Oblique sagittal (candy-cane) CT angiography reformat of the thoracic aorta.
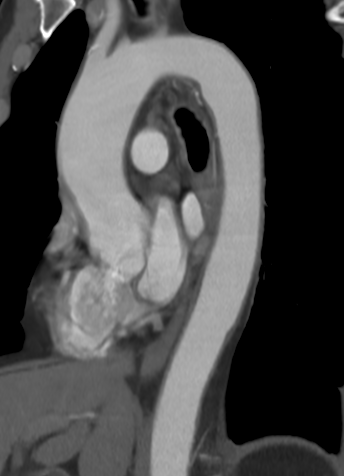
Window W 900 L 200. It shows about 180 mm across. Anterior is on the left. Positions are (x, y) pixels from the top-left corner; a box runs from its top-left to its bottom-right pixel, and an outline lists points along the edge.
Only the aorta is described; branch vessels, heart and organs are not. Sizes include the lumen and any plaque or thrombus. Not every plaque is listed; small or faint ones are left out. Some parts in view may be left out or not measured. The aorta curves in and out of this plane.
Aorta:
Aorta from the ascending part to the diaphragm (58, 31)-(259, 475): slightly wide in the ascending part (borderline), with no dissection or stenosis, up to about 35 mm wide on this picture.
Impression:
Borderline calibre of the ascending aorta.